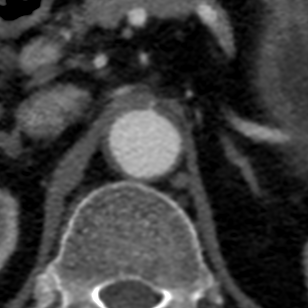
Axial CT angiogram image of the aorta.
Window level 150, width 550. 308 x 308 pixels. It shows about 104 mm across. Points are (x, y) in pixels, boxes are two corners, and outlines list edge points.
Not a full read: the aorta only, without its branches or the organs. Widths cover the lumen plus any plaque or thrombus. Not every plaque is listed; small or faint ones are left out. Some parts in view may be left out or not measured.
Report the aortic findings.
Aorta (111, 111)-(178, 175): no aneurysm, dissection or stenosis, about 23 mm across. Patent lumen: about 260 HU.